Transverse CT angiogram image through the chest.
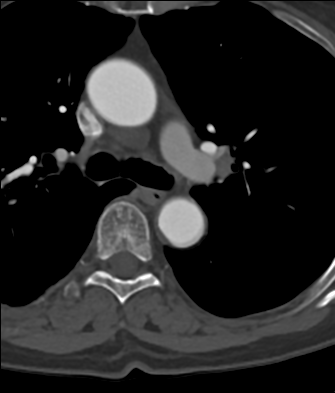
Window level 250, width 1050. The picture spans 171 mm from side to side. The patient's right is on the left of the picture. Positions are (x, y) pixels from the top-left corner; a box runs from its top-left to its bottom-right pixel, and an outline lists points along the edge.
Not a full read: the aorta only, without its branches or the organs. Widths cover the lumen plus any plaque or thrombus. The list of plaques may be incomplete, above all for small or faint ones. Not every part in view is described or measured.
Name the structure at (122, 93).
Patent lumen of the ascending aorta.
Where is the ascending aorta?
(88, 62)-(155, 125).
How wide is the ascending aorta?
Diameter about 34 mm.
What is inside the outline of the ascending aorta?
Patent lumen: near 500 HU.
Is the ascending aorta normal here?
Single lumen, without aneurysm or stenosis.
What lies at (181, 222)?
Patent lumen of the descending thoracic aorta.
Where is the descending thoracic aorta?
(156, 200)-(202, 245).
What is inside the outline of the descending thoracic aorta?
Patent lumen: near 480 HU.
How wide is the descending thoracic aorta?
Diameter about 24 mm.
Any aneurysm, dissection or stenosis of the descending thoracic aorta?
No aneurysm, dissection or stenosis.